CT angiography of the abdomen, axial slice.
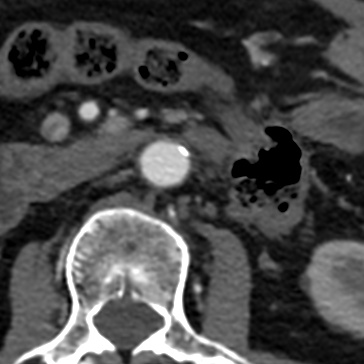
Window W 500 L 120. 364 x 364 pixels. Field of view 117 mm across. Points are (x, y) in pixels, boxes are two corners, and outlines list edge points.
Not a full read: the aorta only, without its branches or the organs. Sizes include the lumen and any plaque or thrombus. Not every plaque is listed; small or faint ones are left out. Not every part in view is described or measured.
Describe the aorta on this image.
Abdominal aorta: outline (154, 142) (183, 144) (188, 149) (188, 168) (179, 181) (158, 185) (143, 174) (141, 155)
- finding: single lumen, without aneurysm or stenosis
- size: about 15 mm across
- lumen: about 260 HU
- wall calcification: (183, 150), on the left anterior side